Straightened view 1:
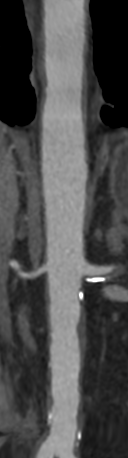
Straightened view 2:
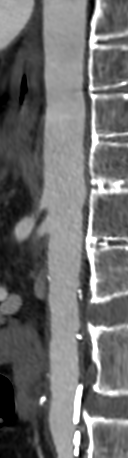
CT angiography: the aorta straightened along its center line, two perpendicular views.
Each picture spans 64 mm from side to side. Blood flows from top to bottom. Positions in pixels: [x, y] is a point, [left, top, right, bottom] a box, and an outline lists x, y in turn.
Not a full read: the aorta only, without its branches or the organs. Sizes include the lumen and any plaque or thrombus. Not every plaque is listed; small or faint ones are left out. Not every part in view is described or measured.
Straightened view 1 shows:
Aorta from the descending thoracic part to the abdominal part [43, 0, 87, 457]: no aneurysm, dissection or stenosis, up to about 21 mm wide on this picture. Non-calcified wall material: [51, 400], near 60 HU. Calcified plaque: [50, 416]; [79, 436]; [81, 295].
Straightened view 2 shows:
Aorta from the descending thoracic part to the abdominal part [40, 0, 86, 457]: not aneurysmal, dissected or narrowed, greatest width here about 20 mm. Non-calcified wall material: [49, 398]; [50, 435]. Calcified plaque: [77, 436]; [79, 291]; [79, 392].
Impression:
No aneurysm, dissection or stenosis here. Atherosclerosis, with calcified plaque and non-calcified plaque or thrombus.